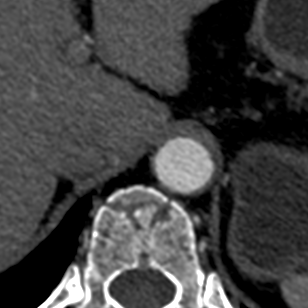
CT angiogram of the aorta, axial slice.
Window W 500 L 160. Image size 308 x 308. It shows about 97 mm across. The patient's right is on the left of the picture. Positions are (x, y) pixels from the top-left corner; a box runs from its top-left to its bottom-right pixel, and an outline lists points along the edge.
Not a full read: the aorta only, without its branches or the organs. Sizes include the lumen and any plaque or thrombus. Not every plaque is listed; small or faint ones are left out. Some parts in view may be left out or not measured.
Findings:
Aorta (156, 138)-(210, 190): not aneurysmal, dissected or narrowed, about 17 mm across.
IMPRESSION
No aneurysm, dissection or stenosis here.